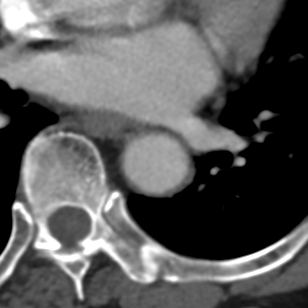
Axial CT angiography image of the chest.
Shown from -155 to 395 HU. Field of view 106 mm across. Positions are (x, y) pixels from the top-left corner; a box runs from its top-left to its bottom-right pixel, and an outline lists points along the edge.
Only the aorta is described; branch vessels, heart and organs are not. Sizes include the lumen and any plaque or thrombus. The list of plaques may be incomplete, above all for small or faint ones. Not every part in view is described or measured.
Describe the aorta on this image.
Descending thoracic aorta: (119, 128)-(193, 193)
- finding: no aneurysm, dissection or stenosis
- size: 26 x 23 mm
- patent lumen: (155, 163), about 200 HU
- non-calcified plaque or thrombus: outline (121, 156) (125, 157) (125, 171) (138, 184) (137, 188) (129, 188) (123, 182) (119, 172), along the right posterior wall; outline (185, 155) (193, 161) (193, 172) (188, 183) (175, 190) (174, 186) (187, 171), along the left wall